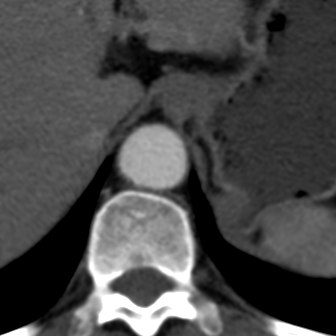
CT angiography of the aorta, axial slice.
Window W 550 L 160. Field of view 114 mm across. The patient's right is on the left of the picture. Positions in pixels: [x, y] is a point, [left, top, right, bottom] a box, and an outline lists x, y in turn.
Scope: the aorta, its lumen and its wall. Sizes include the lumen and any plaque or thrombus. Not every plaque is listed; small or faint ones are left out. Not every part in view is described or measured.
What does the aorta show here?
Aorta outline [146, 126, 163, 126, 182, 143, 184, 172, 169, 187, 138, 185, 121, 170, 123, 145, 134, 132]: not aneurysmal, dissected or narrowed, measuring 22 by 21 mm.